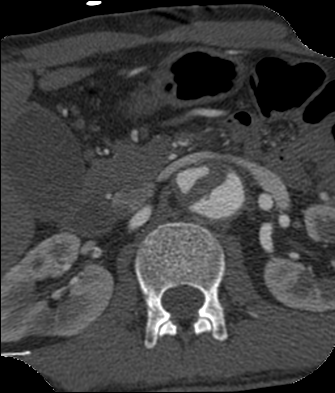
CT angiogram of the abdomen, axial slice.
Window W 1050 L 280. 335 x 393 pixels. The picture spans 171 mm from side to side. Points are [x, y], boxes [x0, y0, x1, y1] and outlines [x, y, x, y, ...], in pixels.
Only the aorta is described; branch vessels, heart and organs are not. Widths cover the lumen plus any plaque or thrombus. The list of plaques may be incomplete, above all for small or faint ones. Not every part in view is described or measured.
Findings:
Abdominal aorta outline [202, 160, 218, 160, 229, 166, 239, 178, 243, 190, 243, 200, 240, 205, 221, 220, 207, 222, 194, 218, 183, 208, 179, 200, 177, 177, 191, 165]: aneurysmal, measuring 34 by 32 mm. Lumen: [186, 179], on the right anterior side; [225, 199], along the left posterior wall. Non-calcified wall material: outline [202, 160, 218, 160, 233, 170, 227, 174, 224, 182, 189, 207, 198, 214, 212, 217, 214, 219, 212, 222, 191, 216, 184, 209, 178, 194, 179, 191, 184, 193, 189, 190, 196, 179, 208, 173, 208, 168, 204, 165, 192, 167].
Summary:
Aneurysm of the abdominal aorta. Non-calcified plaque or thrombus.